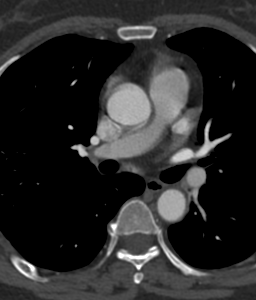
CT angiogram of the chest, axial slice.
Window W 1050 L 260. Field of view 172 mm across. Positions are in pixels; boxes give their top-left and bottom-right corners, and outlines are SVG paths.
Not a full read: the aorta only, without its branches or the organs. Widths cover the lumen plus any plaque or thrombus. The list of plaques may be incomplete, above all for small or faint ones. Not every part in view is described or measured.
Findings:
Ascending aorta x1=108 y1=84 x2=149 y2=124: normal, diameter about 28 mm. Lumen: about 450 HU.
Descending aorta x1=157 y1=189 x2=185 y2=221: unremarkable, diameter about 21 mm.
IMPRESSION
Normal aorta here.